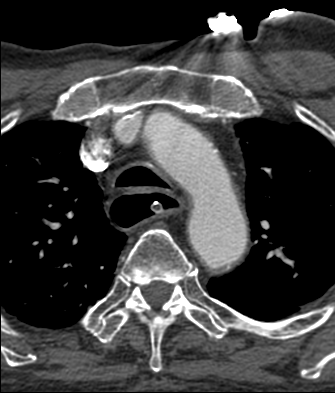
Transverse CT angiography image through the upper chest.
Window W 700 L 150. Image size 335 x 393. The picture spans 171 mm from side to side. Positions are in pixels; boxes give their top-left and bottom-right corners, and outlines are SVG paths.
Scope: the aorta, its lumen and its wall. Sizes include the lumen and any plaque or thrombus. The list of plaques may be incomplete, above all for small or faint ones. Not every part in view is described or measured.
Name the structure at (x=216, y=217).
Lumen of the aortic arch.
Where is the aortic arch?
Outline M153 109L177 111L188 118L213 139L237 175V199L245 213L249 248L243 261L230 270L210 269L198 261L187 236L189 202L172 179L151 163L138 142H122L114 133L118 118L135 111L147 113Z.
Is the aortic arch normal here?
Not aneurysmal, dissected or narrowed.
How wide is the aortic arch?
Seen along its length, about 30 mm in width.
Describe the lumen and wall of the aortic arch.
Lumen: (x=216, y=217), about 280 HU. Non-calcified plaque or thrombus: outline M144 137L149 141L148 147L154 155V159L165 170L164 172L151 163L141 148L140 139Z; outline M175 181L192 196L194 207L192 209L176 187Z; outline M219 151L222 152L237 175L239 180L237 193L233 191L227 169L217 153Z. Calcified plaque: (x=128, y=116); (x=214, y=151).